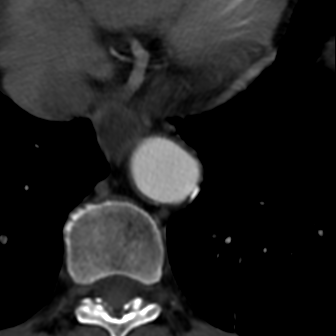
Transverse CT angiography image through the chest.
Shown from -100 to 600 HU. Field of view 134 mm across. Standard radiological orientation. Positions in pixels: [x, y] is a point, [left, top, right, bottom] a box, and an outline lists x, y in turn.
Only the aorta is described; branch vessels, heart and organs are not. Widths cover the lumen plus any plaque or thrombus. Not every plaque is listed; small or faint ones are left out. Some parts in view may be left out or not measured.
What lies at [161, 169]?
Contrast-filled lumen of the descending thoracic aorta.
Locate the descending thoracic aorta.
[131, 138, 197, 203].
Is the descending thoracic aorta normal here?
Single lumen, without aneurysm or stenosis.
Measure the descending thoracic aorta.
Measuring 29 by 24 mm.
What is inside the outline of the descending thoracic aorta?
Contrast-filled lumen: about 350 HU.